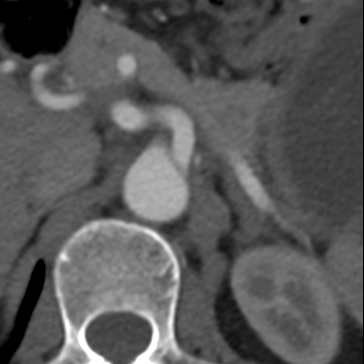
CT angiogram of the abdomen, axial slice.
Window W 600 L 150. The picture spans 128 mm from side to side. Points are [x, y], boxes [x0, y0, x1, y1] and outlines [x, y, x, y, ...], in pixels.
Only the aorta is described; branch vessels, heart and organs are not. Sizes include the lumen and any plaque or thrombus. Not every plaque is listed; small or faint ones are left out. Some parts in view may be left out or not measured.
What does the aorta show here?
Abdominal aorta [125, 150, 186, 220]: normal, 25 x 22 mm.